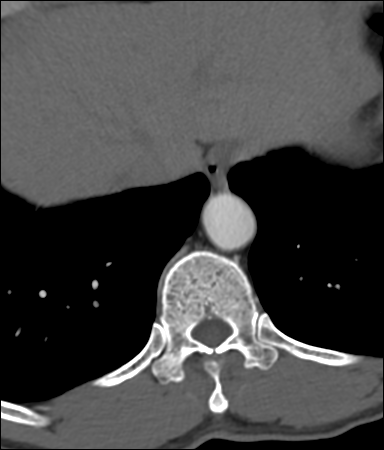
Axial CT angiogram image of the aorta.
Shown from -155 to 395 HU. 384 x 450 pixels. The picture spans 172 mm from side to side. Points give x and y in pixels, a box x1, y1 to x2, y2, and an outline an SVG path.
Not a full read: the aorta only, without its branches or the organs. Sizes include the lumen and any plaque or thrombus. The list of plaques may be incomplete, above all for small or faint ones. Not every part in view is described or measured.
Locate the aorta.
x1=206 y1=195 x2=252 y2=246.
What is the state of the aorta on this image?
Single lumen, without aneurysm or stenosis.
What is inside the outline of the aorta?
Contrast-filled lumen: near 240 HU.
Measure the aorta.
24 x 20 mm.